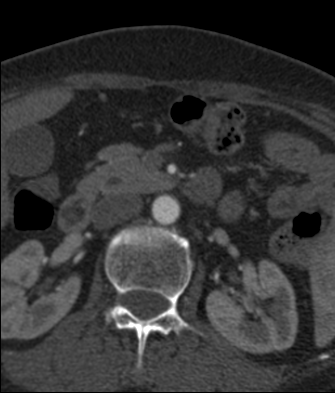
CT angiogram of the abdomen, axial slice.
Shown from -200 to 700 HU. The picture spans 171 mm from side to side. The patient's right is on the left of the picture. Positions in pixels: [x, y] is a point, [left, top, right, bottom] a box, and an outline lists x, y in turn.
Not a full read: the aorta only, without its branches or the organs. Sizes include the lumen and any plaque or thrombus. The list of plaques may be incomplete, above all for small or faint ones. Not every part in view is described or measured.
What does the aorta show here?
[{"segment": "abdominal aorta", "location": "[153, 197, 178, 223]", "finding": "single lumen, without aneurysm or stenosis", "size": "about 14 mm across"}]